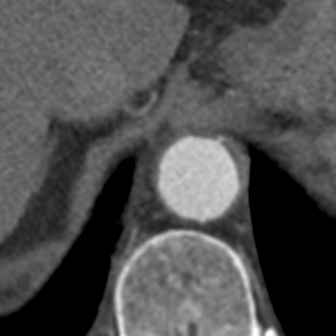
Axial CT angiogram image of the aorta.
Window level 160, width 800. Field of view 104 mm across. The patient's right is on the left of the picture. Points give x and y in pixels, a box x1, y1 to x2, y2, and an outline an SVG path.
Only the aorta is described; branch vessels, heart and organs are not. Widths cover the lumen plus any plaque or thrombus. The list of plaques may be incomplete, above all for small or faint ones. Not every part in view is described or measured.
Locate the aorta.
x1=160 y1=138 x2=237 y2=217.
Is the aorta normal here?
No aneurysm, dissection or stenosis.
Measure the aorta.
26 x 24 mm.
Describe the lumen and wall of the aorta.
Contrast-filled lumen: about 350 HU.